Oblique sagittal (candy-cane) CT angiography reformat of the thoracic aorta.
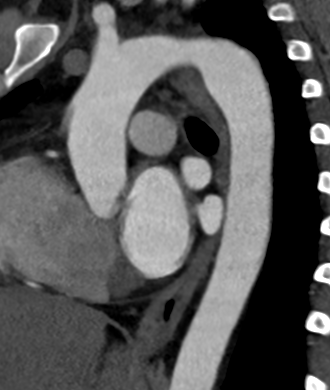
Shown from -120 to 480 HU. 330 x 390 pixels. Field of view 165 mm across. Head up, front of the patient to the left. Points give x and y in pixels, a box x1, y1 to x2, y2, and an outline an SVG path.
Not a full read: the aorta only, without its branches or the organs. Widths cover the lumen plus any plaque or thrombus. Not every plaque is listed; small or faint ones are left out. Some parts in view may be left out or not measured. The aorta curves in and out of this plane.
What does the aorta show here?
Aorta from the ascending part to the descending thoracic part outline M114 32L119 43L152 36L230 43L254 62L267 95V231L210 389L170 388L222 245L230 127L199 67L180 62L155 77L128 114L125 175H76L68 145L70 106L96 45Z: no aneurysm, dissection or stenosis, greatest width here about 29 mm.